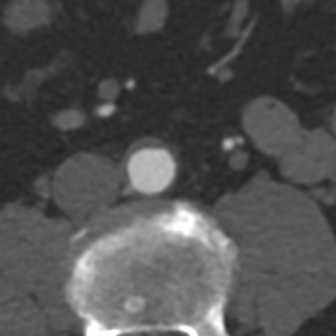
Axial CT angiogram image of the abdomen.
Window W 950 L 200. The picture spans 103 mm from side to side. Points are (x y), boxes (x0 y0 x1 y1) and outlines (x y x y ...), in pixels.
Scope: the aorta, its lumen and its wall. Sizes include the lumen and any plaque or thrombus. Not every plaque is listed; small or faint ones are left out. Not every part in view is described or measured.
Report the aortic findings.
Abdominal aorta (125 139 174 192): single lumen, without aneurysm or stenosis, 17 x 15 mm. Non-calcified wall material: outline (139 139 156 139 163 144 139 149 126 157 127 149), on the anterior side.